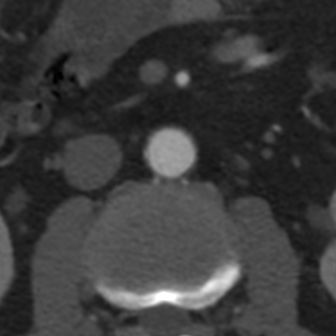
CT angiography of the abdomen, axial slice.
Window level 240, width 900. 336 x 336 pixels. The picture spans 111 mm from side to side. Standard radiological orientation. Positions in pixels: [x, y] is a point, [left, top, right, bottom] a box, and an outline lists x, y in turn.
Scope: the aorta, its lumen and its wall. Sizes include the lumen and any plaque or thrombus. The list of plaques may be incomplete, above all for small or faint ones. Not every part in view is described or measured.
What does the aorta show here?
Abdominal aorta outline [165, 128, 180, 130, 194, 148, 194, 161, 177, 176, 158, 174, 150, 164, 150, 139]: not aneurysmal, dissected or narrowed, diameter about 16 mm. Contrast-filled lumen: about 340 HU.